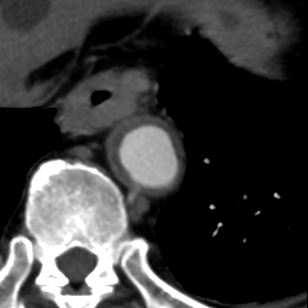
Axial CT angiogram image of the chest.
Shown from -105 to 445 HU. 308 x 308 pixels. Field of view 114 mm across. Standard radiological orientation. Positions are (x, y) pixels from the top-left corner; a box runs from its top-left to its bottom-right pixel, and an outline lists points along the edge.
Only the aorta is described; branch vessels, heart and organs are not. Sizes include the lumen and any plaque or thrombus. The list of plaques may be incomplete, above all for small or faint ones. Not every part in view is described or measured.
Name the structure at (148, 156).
Patent lumen of the descending thoracic aorta.
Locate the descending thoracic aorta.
Outline (142, 123) (157, 123) (170, 128) (181, 139) (186, 152) (186, 166) (181, 179) (170, 190) (156, 196) (143, 196) (129, 190) (120, 181) (113, 166) (113, 152) (118, 140) (130, 128).
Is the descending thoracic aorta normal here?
Single lumen, without aneurysm or stenosis.
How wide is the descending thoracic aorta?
Diameter about 27 mm.
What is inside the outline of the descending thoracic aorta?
Patent lumen: (148, 156). Non-calcified wall material: (148, 191).